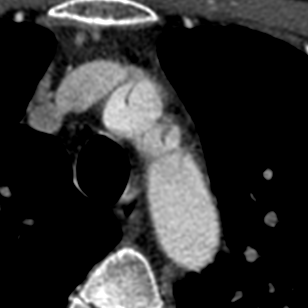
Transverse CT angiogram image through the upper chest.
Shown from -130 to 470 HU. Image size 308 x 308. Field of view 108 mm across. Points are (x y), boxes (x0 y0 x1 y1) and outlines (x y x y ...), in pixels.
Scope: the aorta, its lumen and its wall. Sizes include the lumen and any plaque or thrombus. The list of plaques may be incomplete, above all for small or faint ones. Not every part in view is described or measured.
Aorta:
Aortic arch outline (123 66 136 68 158 88 162 115 179 130 179 143 196 164 210 195 216 211 217 245 212 258 200 268 180 266 167 255 151 218 148 199 150 161 133 140 113 134 104 125 104 103 115 86 115 73): dissected, with a true and a false lumen, seen along its length, about 22 mm in width. True lumen: outline (123 66 136 68 158 88 162 103 162 115 158 120 179 130 181 153 169 151 161 136 151 128 151 120 132 99 138 80 129 75 121 83 115 83 115 74). False lumen: (183 214), near 310 HU.
Conclusion:
Dissection of the aortic arch.